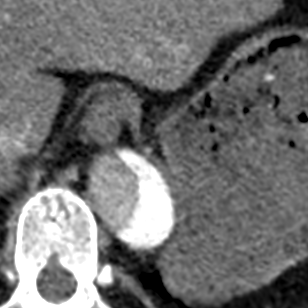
Axial CT angiogram image of the aorta.
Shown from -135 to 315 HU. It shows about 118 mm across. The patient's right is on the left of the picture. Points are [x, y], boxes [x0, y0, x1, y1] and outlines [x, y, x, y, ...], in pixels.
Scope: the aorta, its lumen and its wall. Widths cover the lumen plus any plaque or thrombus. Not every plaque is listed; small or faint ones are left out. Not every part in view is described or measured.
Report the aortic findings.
Aorta: [92, 149, 173, 248]
- finding: dissection
- size: short axis about 29 mm (oblique cut)
- true lumen: outline [103, 158, 115, 161, 113, 165, 107, 165, 106, 172, 113, 170, 121, 176, 132, 173, 136, 181, 124, 190, 136, 194, 133, 206, 114, 226, 102, 218, 99, 213, 101, 206, 92, 192, 92, 186, 95, 185, 92, 175, 97, 174, 96, 168], on the right side, about 160 HU
- false lumen: outline [119, 149, 129, 149, 156, 167, 170, 188, 173, 200, 171, 231, 158, 245, 150, 248, 134, 248, 116, 233, 116, 228, 120, 227, 119, 224, 130, 213, 137, 199, 136, 174, 120, 160, 117, 154], along the left posterior wall, near 350 HU